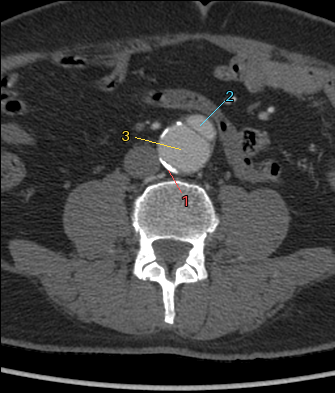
CT angiography of the abdomen, axial slice.
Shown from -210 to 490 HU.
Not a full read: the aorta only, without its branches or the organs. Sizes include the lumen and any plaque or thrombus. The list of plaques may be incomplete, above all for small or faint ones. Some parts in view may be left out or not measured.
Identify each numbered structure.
1. Calcified plaque in the abdominal aorta.
2. True lumen of the abdominal aorta.
3. False lumen of the abdominal aorta.
Dissection of the abdominal aorta. Aortic wall calcification.